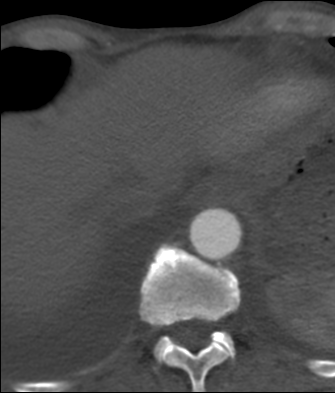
CT angiogram of the aorta, axial slice.
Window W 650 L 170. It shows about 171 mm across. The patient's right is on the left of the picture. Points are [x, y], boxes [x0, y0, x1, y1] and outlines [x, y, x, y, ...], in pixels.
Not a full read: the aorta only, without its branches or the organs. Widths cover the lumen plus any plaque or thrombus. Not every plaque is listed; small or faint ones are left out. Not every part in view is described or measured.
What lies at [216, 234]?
Contrast-filled lumen of the aorta.
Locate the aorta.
[191, 210, 239, 258].
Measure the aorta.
Diameter about 25 mm.
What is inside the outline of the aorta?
Contrast-filled lumen: about 280 HU.
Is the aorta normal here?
Not aneurysmal, dissected or narrowed.